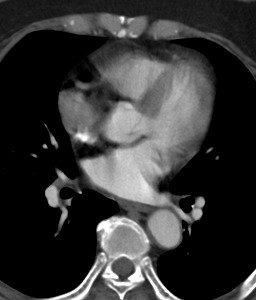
Transverse CT angiogram image through the chest.
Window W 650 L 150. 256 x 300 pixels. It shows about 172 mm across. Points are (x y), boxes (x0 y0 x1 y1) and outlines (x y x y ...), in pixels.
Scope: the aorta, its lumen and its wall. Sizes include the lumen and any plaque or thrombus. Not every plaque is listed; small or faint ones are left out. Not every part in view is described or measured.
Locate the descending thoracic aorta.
(149 210 181 247).
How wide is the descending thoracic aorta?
26 x 22 mm.
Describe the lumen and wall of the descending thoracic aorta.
Patent lumen: near 240 HU.
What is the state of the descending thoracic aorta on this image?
Single lumen, without aneurysm or stenosis.